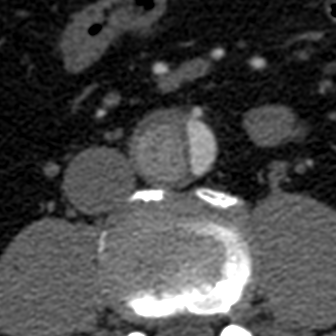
Axial CT angiography image of the abdomen.
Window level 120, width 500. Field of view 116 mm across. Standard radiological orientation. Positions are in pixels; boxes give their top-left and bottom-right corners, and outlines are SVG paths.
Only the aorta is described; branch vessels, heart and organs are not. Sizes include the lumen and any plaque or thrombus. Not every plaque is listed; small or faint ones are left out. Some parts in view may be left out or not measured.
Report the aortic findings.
[{"segment": "abdominal aorta", "location": "x1=129 y1=112 x2=215 y2=187", "finding": "dissection, with two lumens", "size": "measuring 30 by 26 mm", "true lumen": "outline M188 120H199L212 133L215 142L213 160L200 175L189 163L185 130Z, along the left wall, about 190 HU", "false lumen": "(x=167, y=148), near 110 HU", "non-calcified plaque or thrombus": "outline M132 140L138 141L136 160L139 170L133 168L129 156Z, on the right side; outline M161 112L186 118L185 141L164 123L153 131L147 129L144 135L133 136L143 120Z, on the anterior side; outline M184 168H188L193 176L173 187L152 185L145 179L146 175H151L156 180L175 181Z, along the posterior wall"}]